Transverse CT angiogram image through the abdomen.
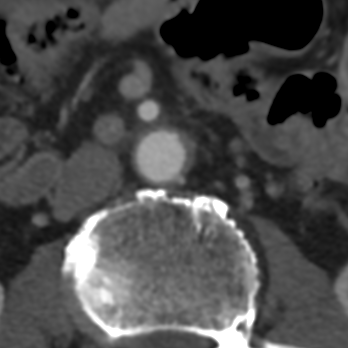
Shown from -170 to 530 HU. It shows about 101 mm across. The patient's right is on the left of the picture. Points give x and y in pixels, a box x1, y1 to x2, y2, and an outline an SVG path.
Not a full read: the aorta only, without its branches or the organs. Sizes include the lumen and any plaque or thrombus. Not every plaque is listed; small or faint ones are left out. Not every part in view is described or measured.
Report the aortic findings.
Abdominal aorta x1=131 y1=125 x2=194 y2=183: no aneurysm, dissection or stenosis, about 18 mm across. Contrast-filled lumen: outline M159 129L175 131L185 148L180 176L164 183L140 174L135 162L140 139Z, about 270 HU. Non-calcified wall material: (x=190, y=148), along the left wall, about 60 HU.